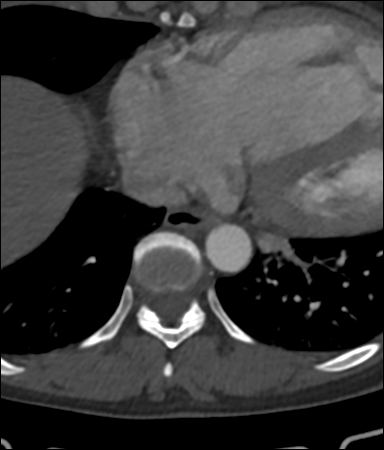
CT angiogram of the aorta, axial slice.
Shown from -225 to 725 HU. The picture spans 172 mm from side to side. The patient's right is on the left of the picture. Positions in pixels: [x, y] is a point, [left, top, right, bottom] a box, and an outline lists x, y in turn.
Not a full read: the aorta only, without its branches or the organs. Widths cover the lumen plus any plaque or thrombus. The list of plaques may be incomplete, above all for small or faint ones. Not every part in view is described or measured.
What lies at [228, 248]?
Patent lumen of the aorta.
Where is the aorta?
[207, 225, 249, 270].
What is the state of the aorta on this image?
Normal.
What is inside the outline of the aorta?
Patent lumen: near 340 HU.
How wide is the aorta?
Measuring 21 by 19 mm.